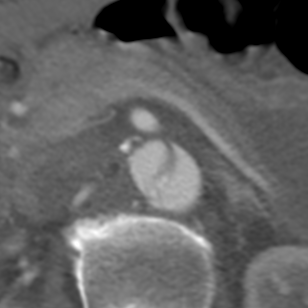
Axial CT angiography image of the abdomen.
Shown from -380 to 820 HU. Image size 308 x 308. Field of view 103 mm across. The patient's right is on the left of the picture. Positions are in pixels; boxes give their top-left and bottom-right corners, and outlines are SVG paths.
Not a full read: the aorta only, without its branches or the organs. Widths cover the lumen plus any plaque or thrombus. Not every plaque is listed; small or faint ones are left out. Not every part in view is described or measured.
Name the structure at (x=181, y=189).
False lumen of the abdominal aorta.
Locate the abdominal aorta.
x1=123 y1=135 x2=200 y2=212.
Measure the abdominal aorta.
About 21 mm wide, cut at a slant.
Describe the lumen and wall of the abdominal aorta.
True lumen: (x=148, y=162), along the right anterior wall, about 440 HU. False lumen: outline M176 147H182L196 161L200 171V194L184 212L159 211L147 204L145 188L175 161Z, along the left posterior wall, near 430 HU. Calcified plaque: (x=124, y=147), on the right anterior side.
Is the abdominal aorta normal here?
Dissection.